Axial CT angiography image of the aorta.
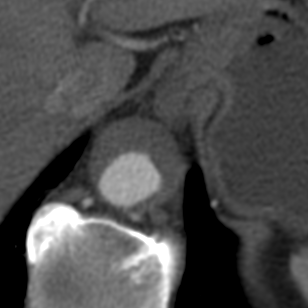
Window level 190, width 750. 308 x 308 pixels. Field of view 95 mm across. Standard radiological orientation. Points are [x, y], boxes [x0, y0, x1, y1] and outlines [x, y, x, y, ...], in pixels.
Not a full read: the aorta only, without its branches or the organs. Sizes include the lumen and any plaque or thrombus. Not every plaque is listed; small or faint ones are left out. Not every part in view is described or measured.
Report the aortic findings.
Aorta outline [123, 117, 156, 119, 172, 135, 183, 161, 180, 187, 164, 205, 150, 211, 113, 207, 88, 175, 88, 157, 97, 135]: non-enhancing wall thickening beside a narrowed lumen, measuring 30 by 29 mm. Lumen: outline [123, 154, 144, 154, 159, 174, 159, 187, 154, 192, 126, 206, 108, 200, 99, 187, 106, 169], on the right posterior side, 30% of the cross-section, about 290 HU. Wall thickening: [137, 136], around most of the circumference, about 40 HU.